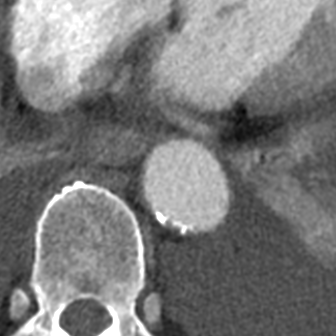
Transverse CT angiogram image through the chest.
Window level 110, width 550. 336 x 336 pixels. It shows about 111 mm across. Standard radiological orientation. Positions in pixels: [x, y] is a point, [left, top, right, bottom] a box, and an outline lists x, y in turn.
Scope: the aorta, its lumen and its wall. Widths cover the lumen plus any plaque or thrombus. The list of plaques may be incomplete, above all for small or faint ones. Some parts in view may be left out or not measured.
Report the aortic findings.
Descending aorta: outline [170, 140, 193, 140, 201, 144, 216, 159, 230, 185, 230, 213, 226, 221, 203, 240, 185, 240, 163, 228, 148, 213, 144, 197, 146, 160, 158, 144]
- finding: wider than usual
- size: diameter about 31 mm
- lumen: near 240 HU
- non-calcified plaque or thrombus: [200, 236], on the posterior side, near 10 HU
- wall calcification: [160, 217], along the right posterior wall